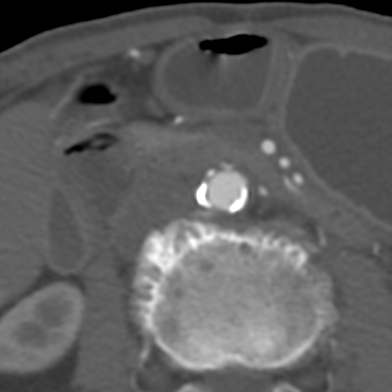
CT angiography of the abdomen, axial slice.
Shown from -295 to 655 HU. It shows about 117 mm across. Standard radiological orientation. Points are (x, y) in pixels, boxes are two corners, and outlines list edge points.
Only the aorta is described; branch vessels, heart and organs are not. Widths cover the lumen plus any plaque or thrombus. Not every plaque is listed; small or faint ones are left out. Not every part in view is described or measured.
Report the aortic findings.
[{"segment": "abdominal aorta", "location": "(195, 172)-(246, 211)", "finding": "single lumen, without aneurysm or stenosis", "size": "about 12 mm wide, cut at a slant", "patent lumen": "outline (216, 172) (236, 172) (242, 182) (237, 197) (226, 210) (206, 203) (208, 182)", "calcified plaque": "(200, 196), on the right side; (236, 206), on the left posterior side"}]